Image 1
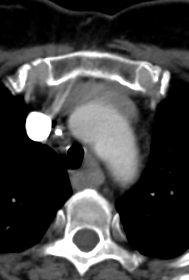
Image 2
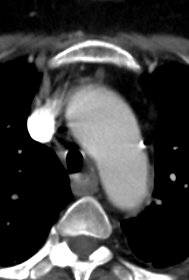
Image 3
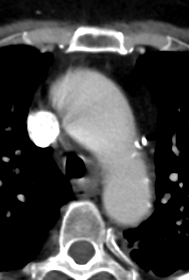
Consecutive axial CT angiography images running from head to feet.
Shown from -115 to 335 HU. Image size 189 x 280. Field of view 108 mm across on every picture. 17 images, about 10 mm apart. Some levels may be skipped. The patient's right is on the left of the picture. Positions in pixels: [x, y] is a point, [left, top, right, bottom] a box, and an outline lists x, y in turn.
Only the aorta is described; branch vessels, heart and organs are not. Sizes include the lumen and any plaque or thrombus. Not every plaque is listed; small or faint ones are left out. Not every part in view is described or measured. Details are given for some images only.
Image 2. Aortic arch outline [87, 86, 112, 92, 130, 110, 138, 127, 139, 137, 144, 143, 146, 158, 146, 194, 135, 207, 120, 207, 108, 196, 101, 180, 97, 163, 74, 135, 66, 118, 66, 106, 70, 97]: not aneurysmal, dissected or narrowed, cut lengthwise, about 34 mm wide. Calcified plaque: [141, 144].
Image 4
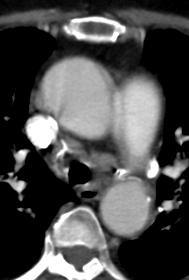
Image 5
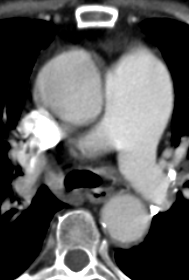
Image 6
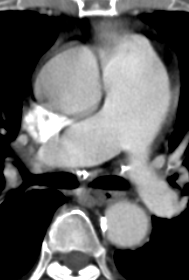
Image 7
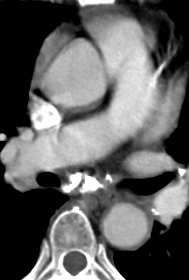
Image 5. Ascending aorta outline [59, 55, 88, 57, 99, 64, 106, 76, 106, 95, 103, 107, 95, 120, 83, 128, 67, 128, 46, 118, 38, 105, 36, 91, 37, 67, 45, 59]: mildly dilated, diameter about 42 mm. Descending aorta outline [120, 194, 133, 196, 145, 206, 153, 204, 157, 208, 157, 212, 150, 218, 141, 235, 132, 241, 122, 242, 117, 240, 107, 235, 100, 227, 100, 215, 107, 202, 112, 197]: no aneurysm, dissection or stenosis, diameter about 29 mm. Calcified plaque: [104, 225], on the right side; [154, 211], along the left wall.
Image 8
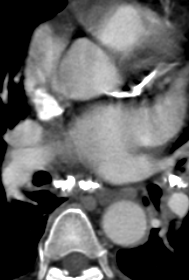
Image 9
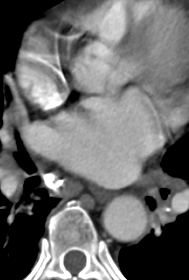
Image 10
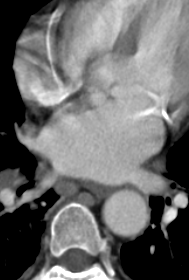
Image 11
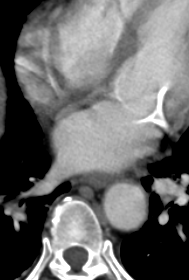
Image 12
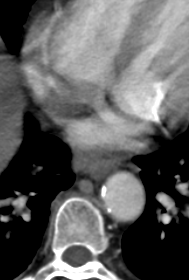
Image 10. Descending aorta outline [120, 190, 136, 193, 145, 202, 146, 221, 136, 233, 119, 234, 105, 220, 105, 203]: single lumen, without aneurysm or stenosis, about 25 mm across.
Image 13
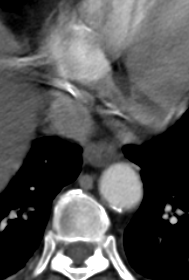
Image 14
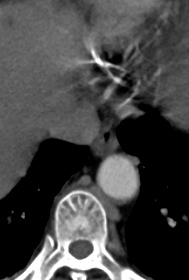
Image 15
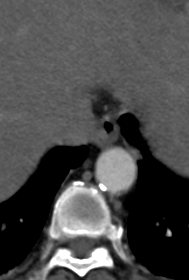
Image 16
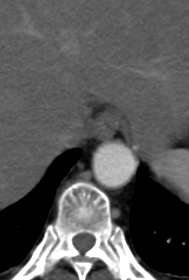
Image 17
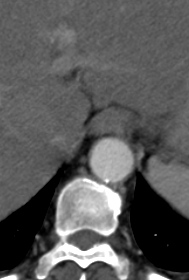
Image 17. Aorta outline [104, 139, 118, 139, 131, 152, 131, 173, 122, 182, 105, 182, 93, 172, 91, 166, 92, 151, 97, 143]: single lumen, without aneurysm or stenosis, about 25 mm across. Calcified plaque: [106, 180], along the posterior wall.
Conclusion:
Mild dilatation of the ascending aorta and aortic arch, seen from images 3 to 5. No dissection or stenosis on these images. Atherosclerosis, with calcified plaque and non-calcified plaque or thrombus.